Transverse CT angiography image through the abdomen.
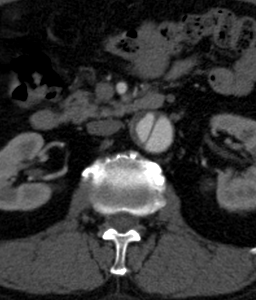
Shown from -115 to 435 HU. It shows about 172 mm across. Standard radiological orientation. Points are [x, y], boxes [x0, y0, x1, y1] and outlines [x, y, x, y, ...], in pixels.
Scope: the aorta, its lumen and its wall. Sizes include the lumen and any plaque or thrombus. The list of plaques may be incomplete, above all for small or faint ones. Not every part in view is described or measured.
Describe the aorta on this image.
Abdominal aorta: outline [146, 110, 154, 110, 161, 113, 169, 122, 171, 128, 170, 142, 159, 151, 150, 151, 139, 144, 132, 132, 132, 124, 135, 117]
- finding: dissected, with a true and a false lumen
- size: 29 x 25 mm
- true lumen: outline [147, 114, 152, 114, 153, 119, 149, 132, 142, 141, 136, 128, 138, 123], on the right anterior side
- false lumen: outline [160, 118, 165, 118, 169, 122, 171, 140, 163, 149, 159, 151, 150, 151, 146, 148, 146, 142], along the left posterior wall, near 230 HU
- non-calcified wall material: outline [146, 110, 154, 110, 164, 116, 160, 117, 154, 125, 153, 114, 147, 113, 136, 125, 135, 130, 140, 140, 137, 141, 132, 132, 132, 124, 135, 117], along the right anterior wall, about 40 HU